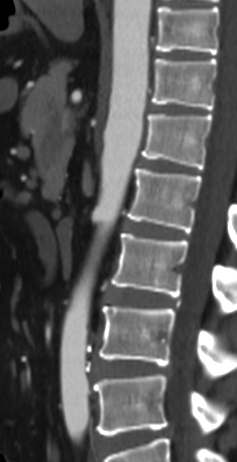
Sagittal CT angiogram reformat of the abdominal aorta.
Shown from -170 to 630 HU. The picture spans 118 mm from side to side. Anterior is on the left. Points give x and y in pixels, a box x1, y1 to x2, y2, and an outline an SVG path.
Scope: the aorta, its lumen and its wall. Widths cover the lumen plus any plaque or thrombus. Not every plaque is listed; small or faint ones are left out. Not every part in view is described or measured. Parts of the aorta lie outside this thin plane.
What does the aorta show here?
Aorta from the descending thoracic part to the abdominal part: outline M114 0H150L147 29V90L142 116V132L121 197L120 208L107 232L99 235L101 224L96 220L95 214L101 196V160L112 92Z
- finding: no aneurysm, dissection or stenosis
- size: up to about 18 mm wide on this picture
Abdominal aorta: x1=58 y1=274 x2=92 y2=433
- finding: single lumen, without aneurysm or stenosis
- size: up to about 16 mm wide on this picture
- wall calcification: (x=87, y=369); (x=89, y=349)